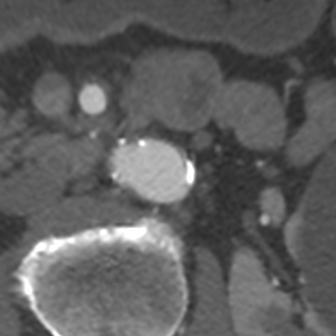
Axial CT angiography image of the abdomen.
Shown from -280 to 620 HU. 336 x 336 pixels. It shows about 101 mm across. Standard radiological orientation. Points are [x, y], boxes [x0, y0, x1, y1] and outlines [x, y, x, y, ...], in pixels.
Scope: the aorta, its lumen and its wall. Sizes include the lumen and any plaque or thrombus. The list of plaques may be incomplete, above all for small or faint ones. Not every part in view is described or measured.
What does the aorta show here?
Abdominal aorta: [112, 138, 198, 202]
- finding: no aneurysm, dissection or stenosis
- size: about 18 mm wide, cut at a slant
- wall calcification: [142, 143], on the anterior side; [190, 172], along the left wall